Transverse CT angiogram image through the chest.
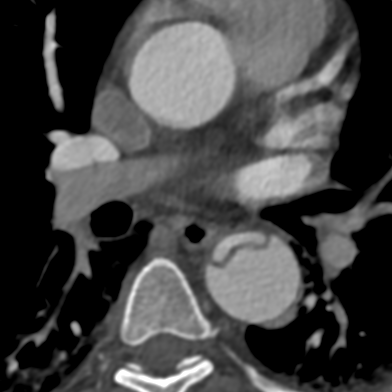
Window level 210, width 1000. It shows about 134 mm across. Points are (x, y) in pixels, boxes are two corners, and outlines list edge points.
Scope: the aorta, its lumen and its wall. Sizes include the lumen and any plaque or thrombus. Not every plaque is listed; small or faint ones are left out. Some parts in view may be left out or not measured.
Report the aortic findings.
Ascending aorta: (129, 23)-(234, 126)
- finding: slightly wide (borderline), with no dissection or stenosis
- size: about 36 mm across
Descending aorta: (208, 233)-(297, 320)
- finding: dissected, with a true and a false lumen
- size: about 31 mm across
- true lumen: outline (239, 233) (257, 233) (263, 240) (235, 244) (221, 259) (215, 259) (216, 247) (226, 237), on the right anterior side, about 360 HU
- false lumen: (257, 285), near 310 HU
The ascending aorta is spared here and on the rest of the scan: Stanford type B.